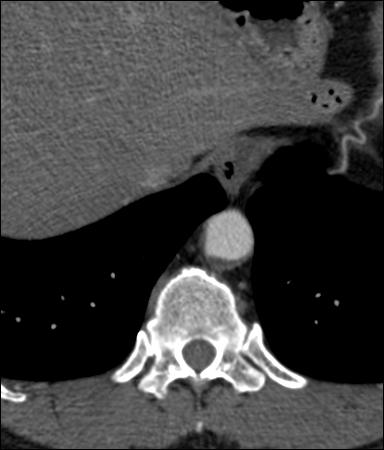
Transverse CT angiogram image through the chest.
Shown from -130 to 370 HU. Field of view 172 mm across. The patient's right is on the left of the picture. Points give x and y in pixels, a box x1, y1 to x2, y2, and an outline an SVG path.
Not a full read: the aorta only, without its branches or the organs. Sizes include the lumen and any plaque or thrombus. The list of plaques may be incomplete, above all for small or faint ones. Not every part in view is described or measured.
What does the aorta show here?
[{"segment": "descending thoracic aorta", "location": "x1=200 y1=212 x2=251 y2=267", "finding": "no aneurysm, dissection or stenosis", "size": "25 x 23 mm", "contrast-filled lumen": "outline M228 212H235L243 219L251 239L248 251L236 258H226L207 252L210 221Z", "non-calcified wall material": "(x=203, y=240), on the right side; (x=220, y=262), on the posterior side"}]